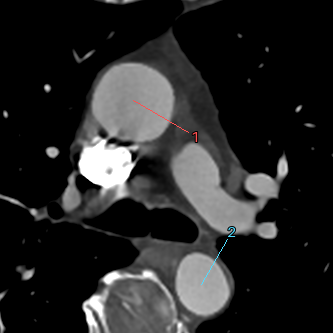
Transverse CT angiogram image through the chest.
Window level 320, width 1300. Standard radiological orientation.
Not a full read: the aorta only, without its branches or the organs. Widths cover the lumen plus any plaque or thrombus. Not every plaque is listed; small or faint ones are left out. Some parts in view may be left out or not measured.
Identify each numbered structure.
1. Patent lumen of the ascending aorta.
2. Patent lumen of the descending aorta.
No aneurysm, dissection or stenosis here.